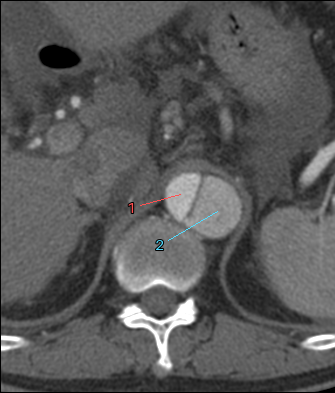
CT angiogram of the aorta, axial slice.
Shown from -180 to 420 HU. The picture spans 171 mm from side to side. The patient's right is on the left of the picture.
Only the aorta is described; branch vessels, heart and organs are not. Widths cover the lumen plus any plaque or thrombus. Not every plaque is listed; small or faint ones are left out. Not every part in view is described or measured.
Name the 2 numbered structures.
1. True lumen of the aorta.
2. False lumen of the aorta.
Dissection of the aorta.